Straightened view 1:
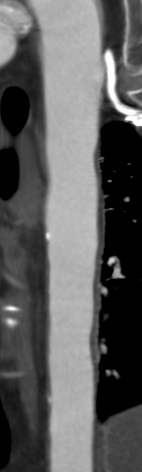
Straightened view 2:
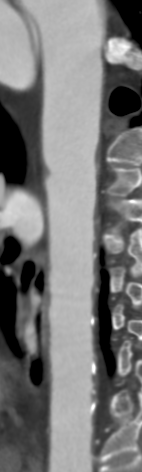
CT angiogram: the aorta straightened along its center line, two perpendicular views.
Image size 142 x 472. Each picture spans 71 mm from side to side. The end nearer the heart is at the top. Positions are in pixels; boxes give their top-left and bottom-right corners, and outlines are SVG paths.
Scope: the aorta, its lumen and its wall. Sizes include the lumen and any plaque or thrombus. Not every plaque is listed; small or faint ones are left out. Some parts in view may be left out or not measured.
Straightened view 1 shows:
Aorta from the ascending part to the descending thoracic part: x1=33 y1=0 x2=105 y2=471
- finding: not aneurysmal, dissected or narrowed
- size: up to about 30 mm wide on this picture
- non-calcified wall material: (x=93, y=342); (x=96, y=163)
- calcified plaque: (x=48, y=235)
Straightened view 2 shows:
Aorta from the ascending part to the descending thoracic part: x1=21 y1=0 x2=104 y2=471
- finding: no aneurysm, dissection or stenosis
- size: up to about 32 mm wide on this picture
- calcified plaque: (x=92, y=321); (x=92, y=407); (x=93, y=367)
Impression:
No aneurysm, dissection or stenosis here. Atherosclerosis, with calcified and non-calcified wall material.